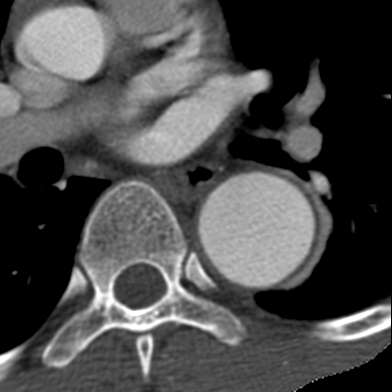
CT angiography of the chest, axial slice.
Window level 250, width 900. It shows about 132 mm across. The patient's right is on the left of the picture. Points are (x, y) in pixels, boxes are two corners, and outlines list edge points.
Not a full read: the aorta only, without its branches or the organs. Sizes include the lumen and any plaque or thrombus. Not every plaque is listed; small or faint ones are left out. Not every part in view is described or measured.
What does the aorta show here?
Descending thoracic aorta: outline (248, 174) (273, 176) (293, 186) (307, 202) (313, 218) (311, 244) (305, 256) (283, 278) (267, 286) (246, 286) (230, 280) (206, 254) (200, 240) (200, 214) (208, 196) (228, 180)
- finding: aneurysmal dilatation
- size: measuring 38 by 38 mm